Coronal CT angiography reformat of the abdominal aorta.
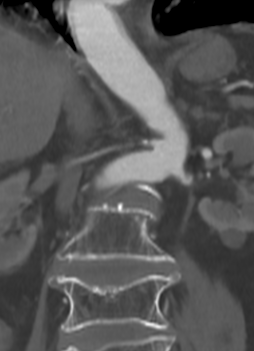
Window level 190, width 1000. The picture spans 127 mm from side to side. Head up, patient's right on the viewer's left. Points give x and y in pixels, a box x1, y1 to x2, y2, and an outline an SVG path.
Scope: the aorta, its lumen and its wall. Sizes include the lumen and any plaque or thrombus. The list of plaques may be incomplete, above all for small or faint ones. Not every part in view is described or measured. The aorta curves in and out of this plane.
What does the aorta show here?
Aorta from the descending thoracic part to the abdominal part outline M71 0H128L115 4L111 12L120 18L118 24L127 39L148 60L146 64L163 88V101L190 146L185 148L178 172L159 179L104 182L106 169L120 158L149 153L144 143L160 130L120 97L80 52L68 17Z: no aneurysm, dissection or stenosis, greatest width here about 22 mm. Non-calcified plaque or thrombus: (x=150, y=147); (x=160, y=136).